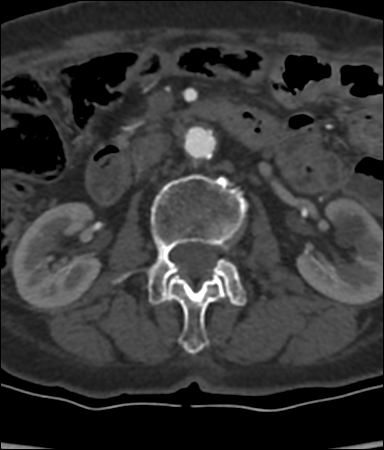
Transverse CT angiography image through the abdomen.
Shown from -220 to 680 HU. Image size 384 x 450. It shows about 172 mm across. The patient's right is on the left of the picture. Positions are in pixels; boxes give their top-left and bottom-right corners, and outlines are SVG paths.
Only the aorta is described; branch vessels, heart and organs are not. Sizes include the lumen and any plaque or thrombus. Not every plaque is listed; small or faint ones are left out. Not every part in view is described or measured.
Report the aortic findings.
[{"segment": "abdominal aorta", "location": "outline M190 128L210 129L215 135V144L209 158H195L185 149V135Z", "finding": "not aneurysmal, dissected or narrowed", "size": "about 14 mm across", "wall calcification": "(x=209, y=156), along the left posterior wall"}]